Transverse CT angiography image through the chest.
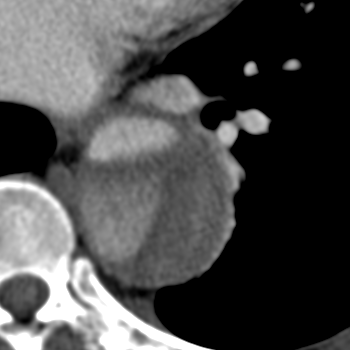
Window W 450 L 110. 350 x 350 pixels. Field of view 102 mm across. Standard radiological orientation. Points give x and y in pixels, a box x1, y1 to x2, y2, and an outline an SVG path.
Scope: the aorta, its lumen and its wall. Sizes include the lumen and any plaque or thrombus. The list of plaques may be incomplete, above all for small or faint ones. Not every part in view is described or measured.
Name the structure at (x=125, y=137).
True lumen of the descending aorta.
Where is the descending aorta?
x1=78 y1=118 x2=229 y2=285.
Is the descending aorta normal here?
Dissected, with a true and a false lumen.
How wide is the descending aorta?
50 x 44 mm.
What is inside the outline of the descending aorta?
True lumen: (x=125, y=137), on the anterior side. False lumen: outline M99 201L104 205L99 223L103 214L123 221L121 202L127 210L145 212L139 219L144 229L134 222L123 226L137 235L139 245L129 246L120 259L101 254L94 243V226L85 212Z, on the right posterior side, about 120 HU. Non-calcified wall material: (x=187, y=205), near 40 HU.